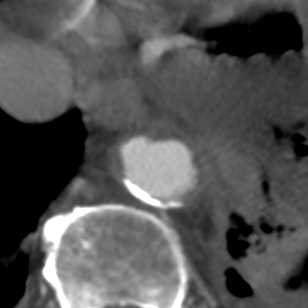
Axial CT angiography image of the aorta.
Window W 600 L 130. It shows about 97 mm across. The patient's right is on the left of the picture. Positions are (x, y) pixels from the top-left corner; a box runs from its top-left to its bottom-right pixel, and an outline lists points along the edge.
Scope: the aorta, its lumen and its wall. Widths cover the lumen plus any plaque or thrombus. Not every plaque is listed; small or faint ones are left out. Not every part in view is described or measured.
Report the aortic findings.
[{"segment": "aorta", "location": "(110, 128)-(197, 204)", "finding": "non-enhancing thickening of the wall", "size": "about 22 mm wide, cut at a slant", "lumen": "outline (141, 137) (147, 143) (179, 143) (188, 152) (192, 169) (190, 184) (169, 198) (154, 196) (143, 187) (125, 165) (121, 150) (132, 139), taking 60% of the vessel's area, about 260 HU", "wall thickening": "(116, 162), on the right side; (154, 136), along the anterior wall; (186, 194), on the left posterior side", "calcified plaque": "(136, 191), on the right posterior side"}]